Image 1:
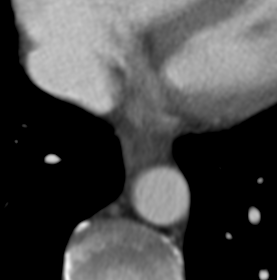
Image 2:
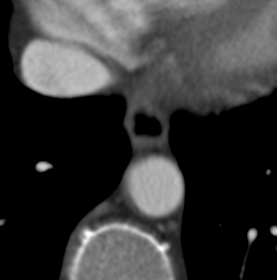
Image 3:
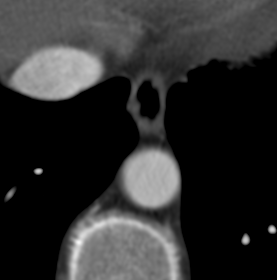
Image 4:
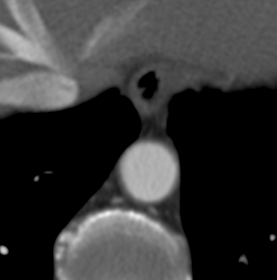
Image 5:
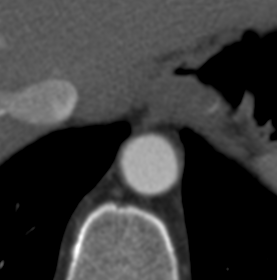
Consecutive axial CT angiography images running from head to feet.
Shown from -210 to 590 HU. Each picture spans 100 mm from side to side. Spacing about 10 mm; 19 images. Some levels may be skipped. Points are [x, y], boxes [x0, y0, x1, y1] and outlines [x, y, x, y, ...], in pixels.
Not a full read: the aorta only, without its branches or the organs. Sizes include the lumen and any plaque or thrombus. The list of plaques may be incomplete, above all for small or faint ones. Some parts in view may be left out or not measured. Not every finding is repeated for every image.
Image 1. Descending aorta [135, 167, 188, 223]: not aneurysmal, dissected or narrowed, about 20 mm across.
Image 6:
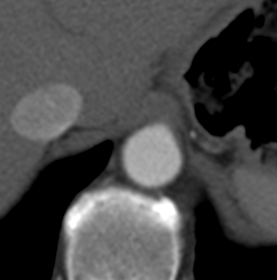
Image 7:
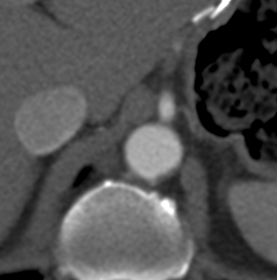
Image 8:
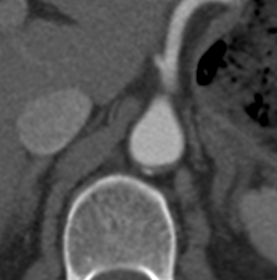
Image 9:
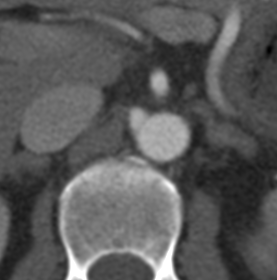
Image 7. Aorta [126, 124, 182, 179]: single lumen, without aneurysm or stenosis, diameter about 20 mm.
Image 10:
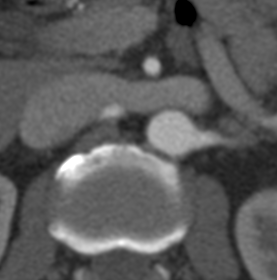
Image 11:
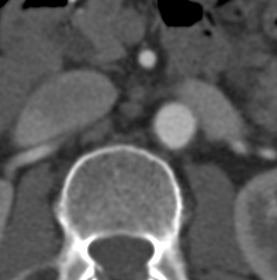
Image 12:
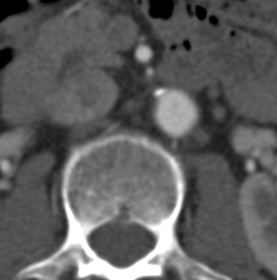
Image 12. Abdominal aorta [155, 87, 195, 136]: not aneurysmal, dissected or narrowed, short axis about 14 mm (oblique cut). Calcified plaque: [159, 92], along the right anterior wall.
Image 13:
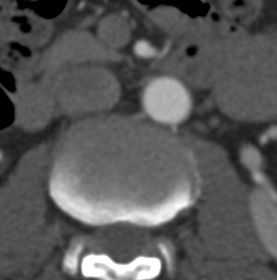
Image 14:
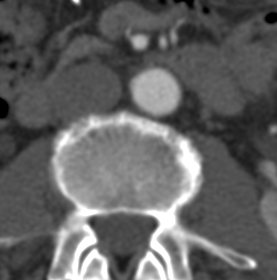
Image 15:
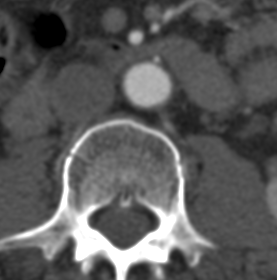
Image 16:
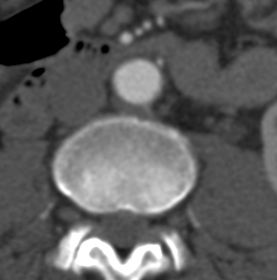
Image 16. Abdominal aorta [116, 61, 160, 105]: no aneurysm, dissection or stenosis, about 16 mm across.
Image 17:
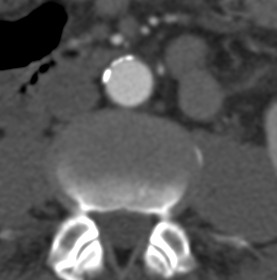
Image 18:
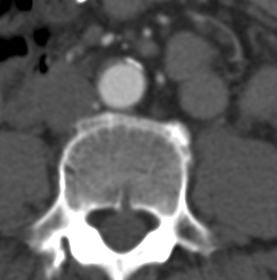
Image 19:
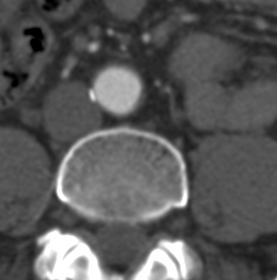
Image 17. Abdominal aorta [103, 56, 152, 105]: single lumen, without aneurysm or stenosis, measuring 19 by 16 mm. Calcified plaque: [107, 74], along the right anterior wall.
IMPRESSION
No aneurysm, dissection or stenosis on these images. Atherosclerosis, with calcified and non-calcified wall material.